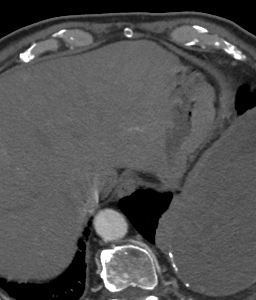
Transverse CT angiogram image through the aorta.
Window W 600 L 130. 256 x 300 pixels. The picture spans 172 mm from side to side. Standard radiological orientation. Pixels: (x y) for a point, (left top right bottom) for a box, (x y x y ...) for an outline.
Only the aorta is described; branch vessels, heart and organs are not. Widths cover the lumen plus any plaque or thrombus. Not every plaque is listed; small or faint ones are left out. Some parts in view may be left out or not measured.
FINDINGS
Aorta (94 209 126 240): single lumen, without aneurysm or stenosis, 23 x 20 mm.
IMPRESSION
No aneurysm, dissection or stenosis here.